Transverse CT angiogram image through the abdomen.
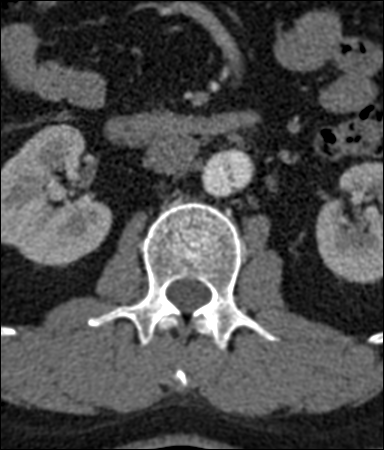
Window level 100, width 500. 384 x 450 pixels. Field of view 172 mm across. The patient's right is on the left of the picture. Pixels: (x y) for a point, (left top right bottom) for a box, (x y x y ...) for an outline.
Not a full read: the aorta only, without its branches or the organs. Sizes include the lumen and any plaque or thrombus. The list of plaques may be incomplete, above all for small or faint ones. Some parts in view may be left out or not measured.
Findings:
Abdominal aorta (204 152 249 194): dissection, with two lumens, 23 x 17 mm. True lumen: (240 166), along the left anterior wall. False lumen: outline (217 155 224 155 226 160 223 164 224 170 228 171 227 179 231 183 227 194 209 191 204 182 206 166), on the right side, about 210 HU.
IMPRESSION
Dissection of the abdominal aorta.